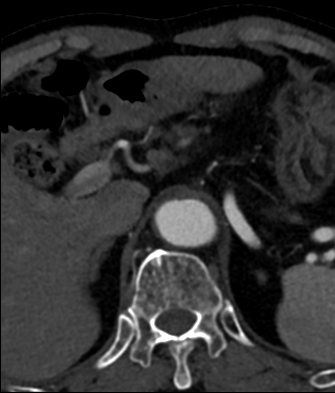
Axial CT angiography image of the aorta.
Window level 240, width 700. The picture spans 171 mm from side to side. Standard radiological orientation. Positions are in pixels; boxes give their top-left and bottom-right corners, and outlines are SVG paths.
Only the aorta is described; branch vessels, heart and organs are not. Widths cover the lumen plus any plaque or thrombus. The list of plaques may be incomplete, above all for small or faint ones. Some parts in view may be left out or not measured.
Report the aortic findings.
Aorta: x1=156 y1=199 x2=214 y2=245
- finding: no aneurysm, dissection or stenosis
- size: short axis about 24 mm (oblique cut)
- lumen: near 340 HU